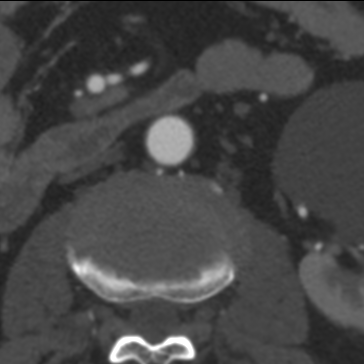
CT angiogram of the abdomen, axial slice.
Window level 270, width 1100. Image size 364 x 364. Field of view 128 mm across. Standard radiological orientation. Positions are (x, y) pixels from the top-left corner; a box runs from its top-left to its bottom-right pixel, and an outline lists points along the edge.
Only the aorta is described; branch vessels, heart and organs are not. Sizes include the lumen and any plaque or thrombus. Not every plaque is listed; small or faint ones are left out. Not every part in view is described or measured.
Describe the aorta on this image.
Abdominal aorta (147, 116)-(192, 163): normal, about 17 mm across. Lumen: near 470 HU.